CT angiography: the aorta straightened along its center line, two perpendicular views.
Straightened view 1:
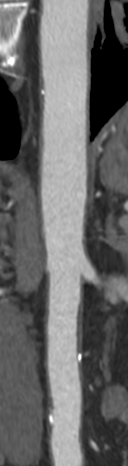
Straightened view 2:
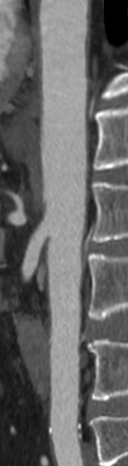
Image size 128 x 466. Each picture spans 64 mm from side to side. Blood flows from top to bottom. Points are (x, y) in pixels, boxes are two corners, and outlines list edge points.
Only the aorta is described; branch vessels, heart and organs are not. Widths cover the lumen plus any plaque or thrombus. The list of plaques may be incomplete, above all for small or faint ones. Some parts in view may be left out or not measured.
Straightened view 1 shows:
Aorta from the descending thoracic part to the abdominal part (39, 0)-(91, 465): not aneurysmal, dissected or narrowed, up to about 24 mm wide on this picture. Non-calcified plaque or thrombus: (78, 327). Wall calcification: (51, 419); (79, 357).
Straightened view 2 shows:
Aorta from the descending thoracic part to the abdominal part (37, 0)-(88, 465): single lumen, without aneurysm or stenosis, up to about 24 mm wide on this picture. Wall calcification: (79, 426).
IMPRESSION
No aneurysm, dissection or stenosis here. Atherosclerosis, with calcified and non-calcified wall material.